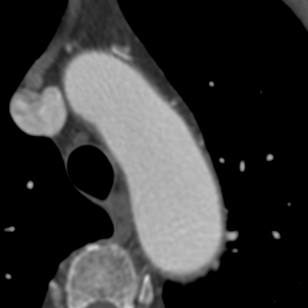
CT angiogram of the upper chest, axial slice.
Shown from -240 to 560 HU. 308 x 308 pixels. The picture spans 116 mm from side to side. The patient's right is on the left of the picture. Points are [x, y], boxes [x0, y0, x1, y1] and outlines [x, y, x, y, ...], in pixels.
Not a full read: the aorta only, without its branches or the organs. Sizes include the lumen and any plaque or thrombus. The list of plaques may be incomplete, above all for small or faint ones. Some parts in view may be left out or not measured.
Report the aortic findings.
[{"segment": "aortic arch", "location": "outline [84, 54, 106, 54, 134, 70, 181, 119, 190, 133, 211, 175, 220, 215, 220, 240, 211, 257, 200, 267, 188, 272, 164, 270, 144, 250, 125, 170, 98, 125, 73, 108, 66, 92, 69, 65]", "finding": "no aneurysm, dissection or stenosis", "size": "seen along its length, about 32 mm in width"}]